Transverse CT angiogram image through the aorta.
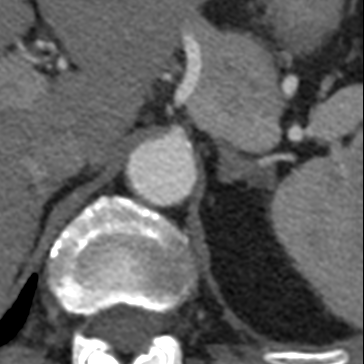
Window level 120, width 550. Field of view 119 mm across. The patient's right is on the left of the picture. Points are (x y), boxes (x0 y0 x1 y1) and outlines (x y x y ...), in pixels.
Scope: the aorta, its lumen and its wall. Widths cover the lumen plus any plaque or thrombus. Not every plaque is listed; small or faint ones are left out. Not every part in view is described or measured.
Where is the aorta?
Outline (162 137 178 137 195 158 195 183 172 204 151 204 126 185 126 166 143 143).
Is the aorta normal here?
Single lumen, without aneurysm or stenosis.
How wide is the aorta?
About 23 mm across.
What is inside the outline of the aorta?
Contrast-filled lumen: near 230 HU.